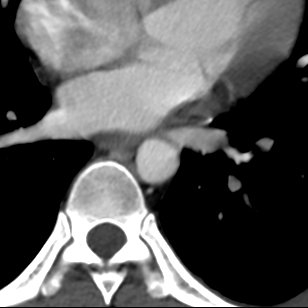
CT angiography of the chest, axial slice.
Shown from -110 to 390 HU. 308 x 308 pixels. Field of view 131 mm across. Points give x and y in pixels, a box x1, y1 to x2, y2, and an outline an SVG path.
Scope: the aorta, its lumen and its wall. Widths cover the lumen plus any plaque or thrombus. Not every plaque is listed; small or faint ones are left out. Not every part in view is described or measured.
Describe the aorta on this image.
Descending aorta outline M151 138L163 140L176 149V167L160 180H145L137 170L139 148Z: unremarkable, diameter about 18 mm. Contrast-filled lumen: near 260 HU.